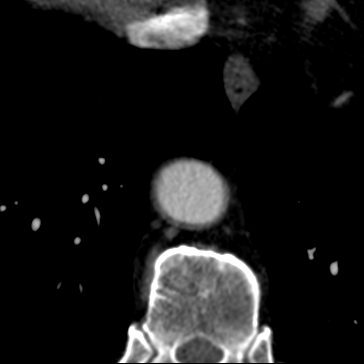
Transverse CT angiography image through the chest.
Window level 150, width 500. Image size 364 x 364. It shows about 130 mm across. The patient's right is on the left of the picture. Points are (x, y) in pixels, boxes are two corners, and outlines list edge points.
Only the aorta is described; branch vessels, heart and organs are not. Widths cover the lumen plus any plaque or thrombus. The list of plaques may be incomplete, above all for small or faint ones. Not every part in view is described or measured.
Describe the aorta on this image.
Descending aorta: (159, 163)-(222, 222)
- finding: no aneurysm, dissection or stenosis
- size: about 22 mm across
- lumen: about 230 HU